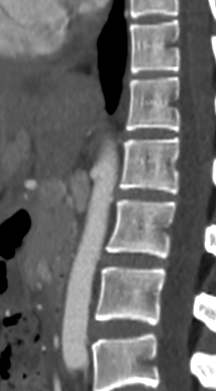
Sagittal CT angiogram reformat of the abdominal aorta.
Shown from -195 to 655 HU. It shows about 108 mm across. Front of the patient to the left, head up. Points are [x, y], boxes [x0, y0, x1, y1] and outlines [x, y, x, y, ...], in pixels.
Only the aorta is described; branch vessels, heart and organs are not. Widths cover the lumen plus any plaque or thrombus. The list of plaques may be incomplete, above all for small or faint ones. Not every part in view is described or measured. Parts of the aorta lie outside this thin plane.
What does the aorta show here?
Abdominal aorta outline [105, 151, 114, 152, 115, 183, 107, 207, 105, 230, 90, 284, 85, 330, 87, 361, 85, 366, 68, 366, 63, 356, 62, 342, 68, 283, 85, 231, 95, 185, 91, 170]: normal, cut off-center by this plane.